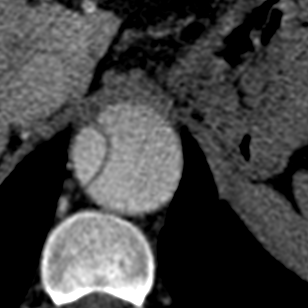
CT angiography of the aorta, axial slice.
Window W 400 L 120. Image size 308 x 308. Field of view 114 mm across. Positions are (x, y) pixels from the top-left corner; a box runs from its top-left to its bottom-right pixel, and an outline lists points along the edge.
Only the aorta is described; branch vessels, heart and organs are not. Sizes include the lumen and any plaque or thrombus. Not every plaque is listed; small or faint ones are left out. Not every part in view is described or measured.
Aorta:
Aorta outline (119, 103) (145, 105) (158, 114) (170, 126) (180, 151) (179, 178) (175, 189) (156, 208) (140, 213) (109, 210) (100, 204) (87, 191) (72, 167) (76, 136) (85, 127) (93, 125) (109, 105): dissection, with two lumens, about 40 mm across. True lumen: (89, 151), on the right anterior side. False lumen: outline (137, 105) (145, 105) (158, 114) (164, 120) (162, 124) (169, 127) (177, 138) (179, 178) (171, 195) (152, 210) (140, 213) (109, 210) (87, 191) (89, 186) (86, 181) (97, 178) (105, 164) (116, 155) (119, 135) (123, 131) (120, 120) (131, 116) (131, 108), along the left posterior wall, near 160 HU.
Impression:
Dissection of the aorta.